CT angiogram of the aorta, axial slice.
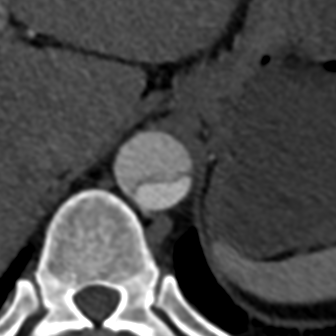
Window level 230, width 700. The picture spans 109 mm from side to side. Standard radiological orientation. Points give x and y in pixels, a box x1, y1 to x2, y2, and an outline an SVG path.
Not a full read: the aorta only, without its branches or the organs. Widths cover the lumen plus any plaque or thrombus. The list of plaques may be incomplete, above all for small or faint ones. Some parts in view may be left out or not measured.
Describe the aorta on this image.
Aorta: outline M148 132L167 134L188 157L186 192L175 203L159 209H144L119 184L115 174L121 149L138 134Z
- finding: dissected, with a true and a false lumen
- size: 26 x 23 mm
- true lumen: outline M165 175H170L173 182L179 177H188L186 192L167 207L144 209L133 198L137 187L146 182H162Z, on the posterior side, about 330 HU
- false lumen: outline M148 132H161L175 140L186 153L188 168L177 170L175 174L153 172L144 179H129L132 187L126 191L115 174L117 157L128 142Z, along the anterior wall, near 250 HU